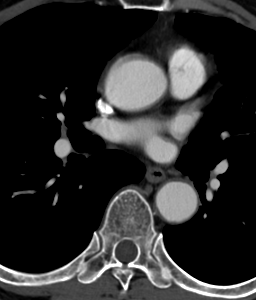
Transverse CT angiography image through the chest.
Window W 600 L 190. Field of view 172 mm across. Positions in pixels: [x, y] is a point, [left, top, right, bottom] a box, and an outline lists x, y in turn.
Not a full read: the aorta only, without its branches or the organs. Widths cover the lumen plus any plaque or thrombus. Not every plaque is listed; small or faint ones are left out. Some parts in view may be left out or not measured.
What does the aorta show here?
Descending aorta: outline [171, 182, 187, 184, 196, 196, 194, 210, 181, 220, 168, 220, 160, 212, 157, 206, 158, 192, 166, 184]
- finding: single lumen, without aneurysm or stenosis
- size: diameter about 27 mm
- contrast-filled lumen: near 290 HU